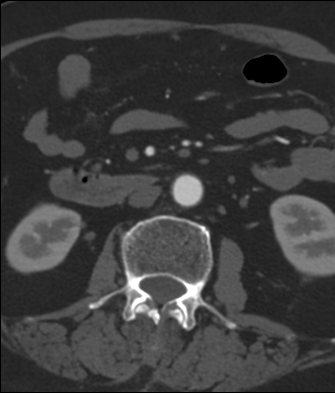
CT angiography of the abdomen, axial slice.
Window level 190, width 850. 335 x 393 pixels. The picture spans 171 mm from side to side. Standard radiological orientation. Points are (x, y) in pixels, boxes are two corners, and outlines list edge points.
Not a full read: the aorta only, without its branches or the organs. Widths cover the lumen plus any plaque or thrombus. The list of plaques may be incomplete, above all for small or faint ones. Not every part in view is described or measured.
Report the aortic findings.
Abdominal aorta (173, 176)-(202, 205): single lumen, without aneurysm or stenosis, measuring 16 by 15 mm. Contrast-filled lumen: about 380 HU.